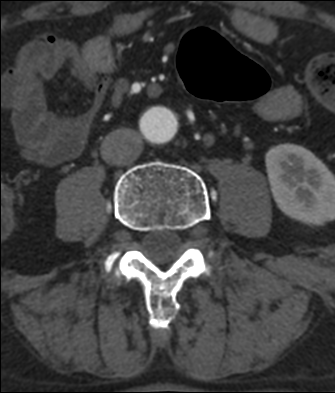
Axial CT angiography image of the abdomen.
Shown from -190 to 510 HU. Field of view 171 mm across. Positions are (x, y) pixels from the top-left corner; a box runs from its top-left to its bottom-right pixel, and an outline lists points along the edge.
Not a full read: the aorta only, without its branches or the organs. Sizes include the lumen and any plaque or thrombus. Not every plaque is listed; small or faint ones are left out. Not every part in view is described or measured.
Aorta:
Abdominal aorta outline (154, 107) (164, 107) (176, 121) (176, 130) (162, 142) (150, 140) (140, 127) (140, 121) (144, 114): single lumen, without aneurysm or stenosis, measuring 19 by 18 mm. Lumen: near 300 HU.
IMPRESSION
No aneurysm, dissection or stenosis here.